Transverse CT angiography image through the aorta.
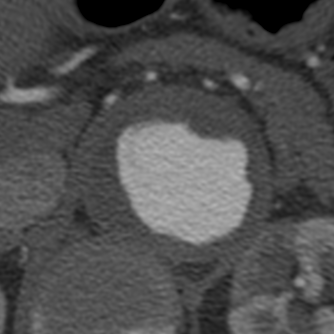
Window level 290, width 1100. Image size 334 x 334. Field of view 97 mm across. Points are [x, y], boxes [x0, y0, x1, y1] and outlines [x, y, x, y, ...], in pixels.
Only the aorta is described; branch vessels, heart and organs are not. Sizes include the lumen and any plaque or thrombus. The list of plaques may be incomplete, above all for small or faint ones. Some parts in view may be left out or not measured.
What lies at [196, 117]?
Non-calcified plaque or thrombus in the aorta.
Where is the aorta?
[92, 91, 263, 256].
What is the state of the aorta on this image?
Aneurysmal dilatation.
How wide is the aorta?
About 49 mm across.
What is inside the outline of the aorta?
Contrast-filled lumen: [192, 187]. Non-calcified plaque or thrombus: [196, 117], around most of the circumference, near 50 HU.